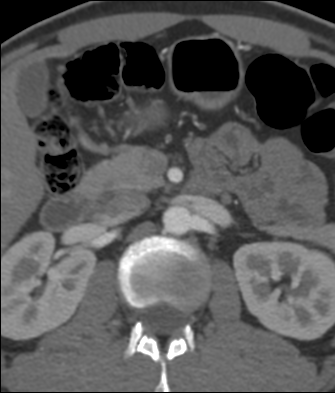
CT angiogram of the abdomen, axial slice.
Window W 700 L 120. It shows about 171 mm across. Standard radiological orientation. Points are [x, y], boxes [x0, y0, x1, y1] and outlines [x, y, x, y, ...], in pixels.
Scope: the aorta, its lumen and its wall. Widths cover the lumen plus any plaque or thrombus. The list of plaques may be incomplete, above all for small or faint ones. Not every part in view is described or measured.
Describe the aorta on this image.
Abdominal aorta [164, 207, 195, 232]: unremarkable, short axis about 13 mm (oblique cut).